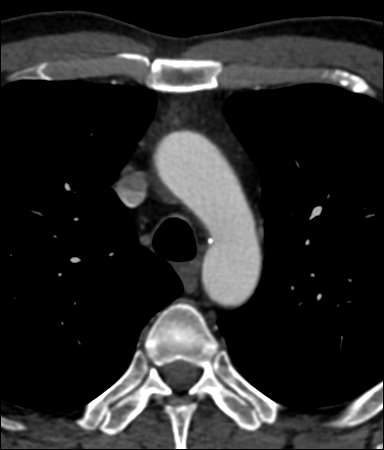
Axial CT angiogram image of the upper chest.
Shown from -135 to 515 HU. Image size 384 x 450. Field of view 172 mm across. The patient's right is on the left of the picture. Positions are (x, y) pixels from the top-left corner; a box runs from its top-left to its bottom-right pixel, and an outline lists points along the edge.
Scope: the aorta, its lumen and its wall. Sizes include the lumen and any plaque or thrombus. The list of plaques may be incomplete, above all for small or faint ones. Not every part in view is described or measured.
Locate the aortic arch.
Outline (174, 132) (200, 135) (215, 147) (234, 175) (251, 215) (258, 247) (258, 272) (251, 291) (238, 303) (223, 303) (210, 296) (203, 280) (203, 264) (209, 250) (207, 237) (210, 230) (201, 218) (173, 193) (159, 174) (156, 165) (158, 148) (161, 142).
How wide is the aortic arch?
Cut lengthwise, about 27 mm wide.
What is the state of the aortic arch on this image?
No aneurysm, dissection or stenosis.
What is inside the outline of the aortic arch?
Lumen: near 320 HU. Wall calcification: (210, 240).